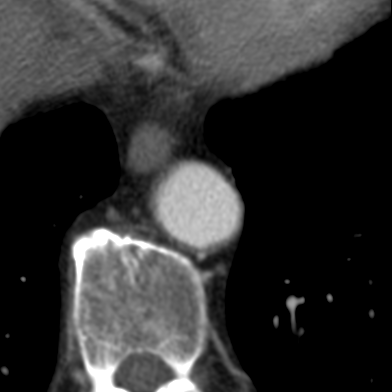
CT angiogram of the chest, axial slice.
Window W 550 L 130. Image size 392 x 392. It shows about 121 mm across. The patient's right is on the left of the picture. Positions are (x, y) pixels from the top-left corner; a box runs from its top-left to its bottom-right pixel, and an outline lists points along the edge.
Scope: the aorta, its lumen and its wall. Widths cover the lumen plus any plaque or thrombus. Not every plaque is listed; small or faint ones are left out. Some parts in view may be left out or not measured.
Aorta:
Descending aorta outline (187, 159) (213, 166) (239, 198) (241, 217) (235, 234) (215, 249) (197, 251) (180, 245) (158, 221) (151, 203) (158, 177) (169, 166): not aneurysmal, dissected or narrowed, 30 x 25 mm. Patent lumen: outline (186, 166) (207, 168) (219, 176) (233, 192) (237, 205) (233, 229) (200, 247) (172, 234) (158, 210) (167, 183), near 260 HU. Non-calcified wall material: outline (187, 159) (207, 164) (182, 167) (166, 183) (159, 205) (154, 206) (151, 195) (158, 177) (169, 166), on the right anterior side.
Conclusion:
No aneurysm, dissection or stenosis here. Non-calcified plaque or thrombus.